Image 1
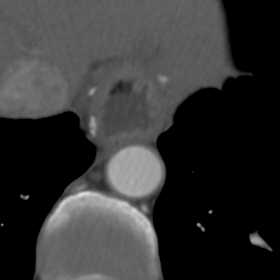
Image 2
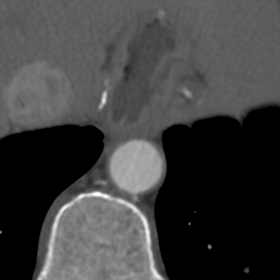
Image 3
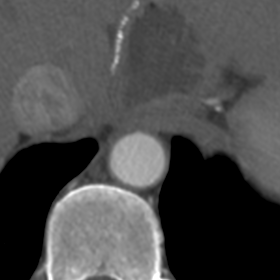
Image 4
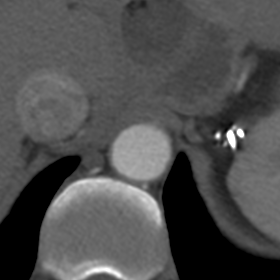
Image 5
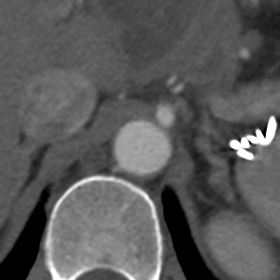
Axial CT angiogram series of the aorta from top to bottom.
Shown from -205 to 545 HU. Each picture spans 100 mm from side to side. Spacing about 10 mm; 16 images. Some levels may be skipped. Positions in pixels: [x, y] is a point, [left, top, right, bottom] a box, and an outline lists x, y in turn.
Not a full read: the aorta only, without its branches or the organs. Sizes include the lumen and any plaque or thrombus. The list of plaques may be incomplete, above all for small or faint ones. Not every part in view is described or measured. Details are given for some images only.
Image 2. Aorta [111, 141, 161, 191]: single lumen, without aneurysm or stenosis, about 18 mm across.
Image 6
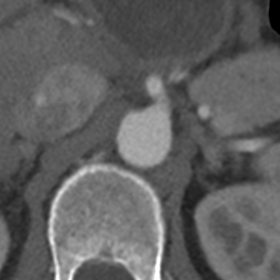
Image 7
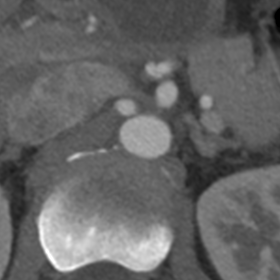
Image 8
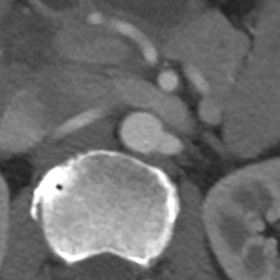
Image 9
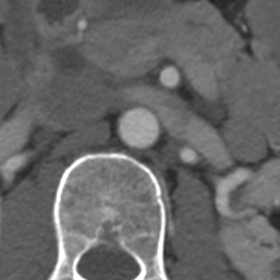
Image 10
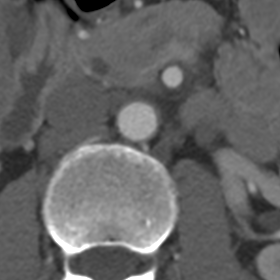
Image 10. Abdominal aorta [118, 103, 155, 138]: not aneurysmal, dissected or narrowed, diameter about 13 mm.
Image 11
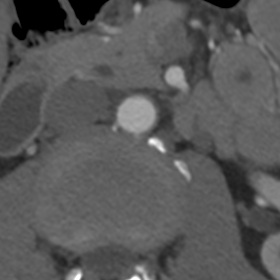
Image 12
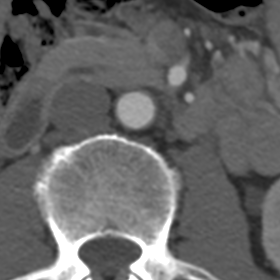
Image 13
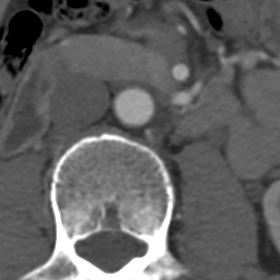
Image 11. Abdominal aorta [118, 98, 153, 131]: single lumen, without aneurysm or stenosis, diameter about 13 mm.
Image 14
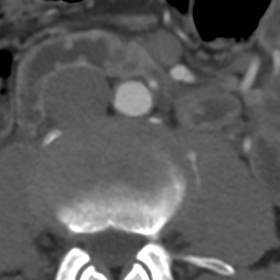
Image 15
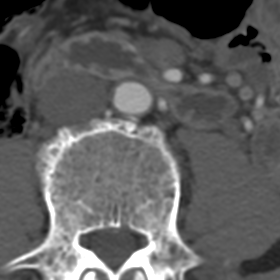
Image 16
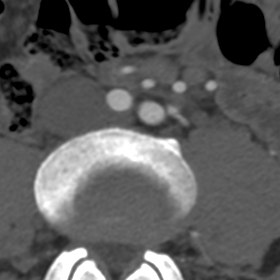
Image 14. Abdominal aorta [117, 83, 149, 114]: no aneurysm, dissection or stenosis, diameter about 12 mm.
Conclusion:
No aneurysm, dissection or stenosis on these images.